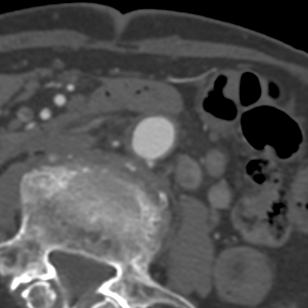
Transverse CT angiogram image through the abdomen.
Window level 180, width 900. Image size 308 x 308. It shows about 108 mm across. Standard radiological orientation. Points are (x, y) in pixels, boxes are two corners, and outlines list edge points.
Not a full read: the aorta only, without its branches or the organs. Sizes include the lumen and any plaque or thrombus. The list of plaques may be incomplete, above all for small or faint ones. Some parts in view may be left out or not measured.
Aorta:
Abdominal aorta (134, 117)-(173, 156): single lumen, without aneurysm or stenosis, 15 x 13 mm. Patent lumen: about 340 HU.
Summary:
No aneurysm, dissection or stenosis here.